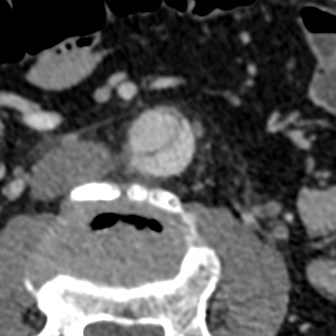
Axial CT angiography image of the abdomen.
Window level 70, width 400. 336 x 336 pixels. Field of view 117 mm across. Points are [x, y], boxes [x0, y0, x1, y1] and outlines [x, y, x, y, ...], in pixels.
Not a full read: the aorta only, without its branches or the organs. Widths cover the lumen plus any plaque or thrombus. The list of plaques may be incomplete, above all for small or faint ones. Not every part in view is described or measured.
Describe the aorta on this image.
Abdominal aorta outline [150, 111, 169, 114, 189, 126, 193, 150, 178, 173, 154, 175, 133, 164, 131, 130]: dissection, 23 x 22 mm. True lumen: outline [150, 111, 173, 116, 178, 123, 174, 128, 178, 136, 166, 144, 169, 145, 166, 152, 158, 152, 156, 148, 136, 153, 131, 146, 131, 130], on the right anterior side, near 140 HU. False lumen: outline [183, 124, 189, 126, 193, 136, 193, 150, 178, 173, 154, 175, 133, 164, 134, 154, 154, 157, 156, 153, 172, 149], along the left posterior wall, near 160 HU.